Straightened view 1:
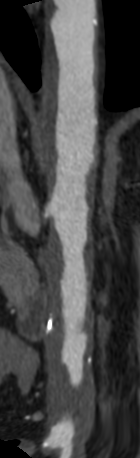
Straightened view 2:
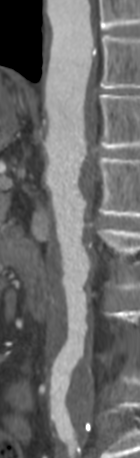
Straightened (curved planar) CT angiogram reformats of the aorta in two planes at right angles.
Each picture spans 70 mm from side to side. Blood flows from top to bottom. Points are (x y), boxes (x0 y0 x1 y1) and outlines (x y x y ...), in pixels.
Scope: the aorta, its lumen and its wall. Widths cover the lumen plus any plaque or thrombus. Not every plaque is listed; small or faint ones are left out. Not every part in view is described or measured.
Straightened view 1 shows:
[{"segment": "aorta from the descending thoracic part to the abdominal part", "location": "(42 0 98 213)", "finding": "no aneurysm, dissection or stenosis", "size": "up to about 26 mm wide on this picture", "contrast-filled lumen": "(76 91), about 290 HU", "non-calcified wall material": "(51 88); (90 181)"},
{"segment": "abdominal aorta", "location": "(41 202 94 457)", "finding": "luminal narrowing", "size": "greatest width here about 24 mm", "contrast-filled lumen": "outline (80 204 88 208 86 239 82 247 86 299 83 323 80 326 80 330 86 336 86 344 82 357 80 382 74 385 62 359 66 331 62 312 61 280 65 261 62 243 50 213), near 290 HU", "non-calcified wall material": "(68 401); (88 229)", "calcified plaque": "(49 324)"}]
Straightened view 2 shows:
[{"segment": "aorta from the descending thoracic part to the abdominal part", "location": "(41 0 97 208)", "finding": "not aneurysmal, dissected or narrowed", "size": "up to about 26 mm wide on this picture", "contrast-filled lumen": "(68 75)", "non-calcified wall material": "(49 34); (86 180)", "calcified plaque": "(94 52)"},
{"segment": "abdominal aorta", "location": "(44 205 97 451)", "finding": "stenosis", "size": "up to about 24 mm wide on this picture, about 12 cm long", "contrast-filled lumen": "(70 238)", "non-calcified wall material": "(57 329); (80 399)", "calcified plaque": "(88 427)"}]
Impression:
Stenosis of the abdominal aorta. Calcified and non-calcified wall material.